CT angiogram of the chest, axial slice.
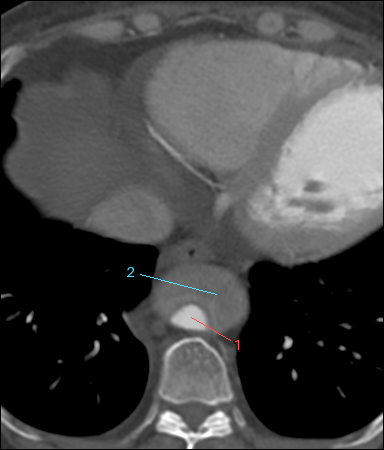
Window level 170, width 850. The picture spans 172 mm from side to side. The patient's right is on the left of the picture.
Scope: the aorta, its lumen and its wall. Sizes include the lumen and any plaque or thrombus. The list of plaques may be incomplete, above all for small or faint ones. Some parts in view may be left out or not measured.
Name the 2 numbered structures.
1. True lumen of the descending aorta.
2. Non-calcified wall material in the descending aorta.
Dissection of the descending aorta.